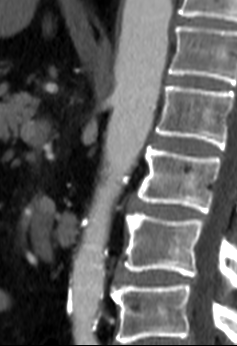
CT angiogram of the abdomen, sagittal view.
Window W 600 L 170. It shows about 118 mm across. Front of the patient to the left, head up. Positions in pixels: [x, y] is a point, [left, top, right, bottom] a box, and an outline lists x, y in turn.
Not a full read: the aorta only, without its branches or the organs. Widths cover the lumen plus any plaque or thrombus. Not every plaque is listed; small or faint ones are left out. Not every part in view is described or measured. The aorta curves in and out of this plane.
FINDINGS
Aorta from the descending thoracic part to the abdominal part outline [123, 0, 175, 0, 174, 15, 151, 128, 108, 212, 104, 295, 98, 317, 74, 320, 66, 304, 70, 275, 84, 230, 80, 224, 93, 208, 97, 172, 106, 155, 112, 112, 104, 108, 104, 101, 115, 87]: no aneurysm, dissection or stenosis, greatest width here about 26 mm. Non-calcified plaque or thrombus: [100, 180]; [104, 164]. Calcified plaque: [69, 305]; [84, 222]; [125, 179].
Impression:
No aneurysm, dissection or stenosis here. Atherosclerosis, with calcified plaque and non-calcified plaque or thrombus.